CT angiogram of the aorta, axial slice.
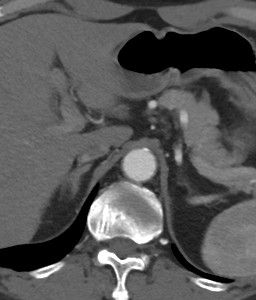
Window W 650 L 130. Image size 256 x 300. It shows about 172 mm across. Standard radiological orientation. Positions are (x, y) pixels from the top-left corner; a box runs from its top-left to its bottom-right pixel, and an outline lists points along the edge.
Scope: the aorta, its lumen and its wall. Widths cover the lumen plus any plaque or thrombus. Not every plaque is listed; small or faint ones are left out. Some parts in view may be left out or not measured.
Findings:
Aorta (121, 148)-(155, 180): single lumen, without aneurysm or stenosis, measuring 24 by 22 mm.
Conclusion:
No aneurysm, dissection or stenosis here.